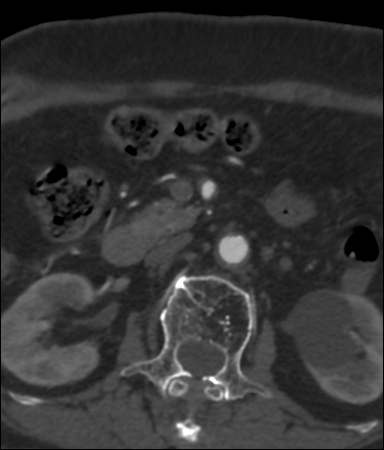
CT angiography of the abdomen, axial slice.
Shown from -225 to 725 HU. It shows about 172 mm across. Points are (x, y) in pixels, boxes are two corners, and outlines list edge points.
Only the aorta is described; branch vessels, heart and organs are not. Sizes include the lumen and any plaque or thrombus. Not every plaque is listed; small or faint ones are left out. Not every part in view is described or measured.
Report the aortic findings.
Abdominal aorta outline (225, 236) (242, 236) (248, 243) (249, 260) (242, 269) (226, 270) (216, 261) (216, 243): not aneurysmal, dissected or narrowed, diameter about 16 mm. Contrast-filled lumen: outline (225, 236) (242, 236) (245, 239) (248, 251) (239, 263) (228, 264) (219, 254) (219, 242), near 410 HU. Non-calcified wall material: outline (215, 254) (229, 266) (239, 264) (246, 257) (249, 257) (249, 260) (242, 269) (226, 270) (216, 261), along the posterior wall, near 50 HU.